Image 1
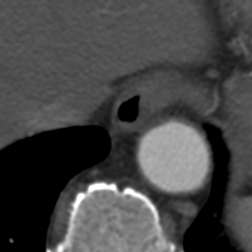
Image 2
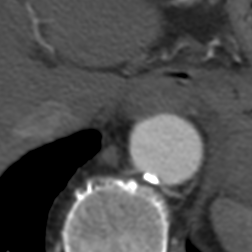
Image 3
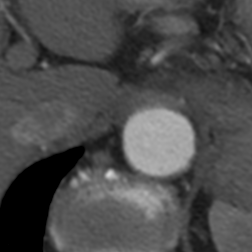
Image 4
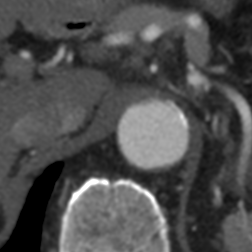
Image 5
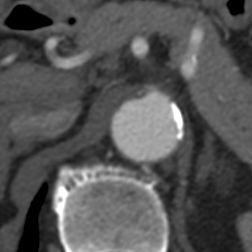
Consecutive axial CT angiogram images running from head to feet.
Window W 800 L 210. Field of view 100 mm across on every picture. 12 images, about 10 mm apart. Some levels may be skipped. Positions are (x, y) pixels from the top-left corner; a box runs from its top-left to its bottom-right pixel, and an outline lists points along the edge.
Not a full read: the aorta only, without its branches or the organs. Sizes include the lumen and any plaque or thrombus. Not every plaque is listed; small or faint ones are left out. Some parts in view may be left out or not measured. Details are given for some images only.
Image 3. Aorta (123, 105)-(194, 176): wider than usual, about 29 mm across.
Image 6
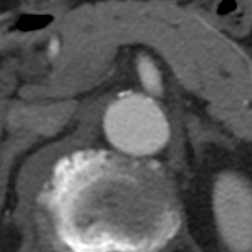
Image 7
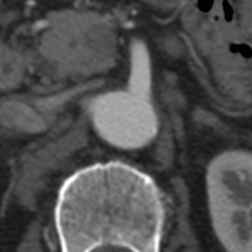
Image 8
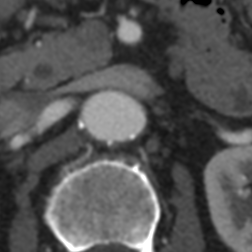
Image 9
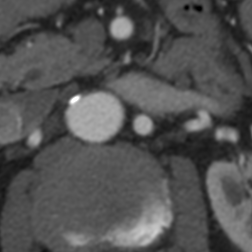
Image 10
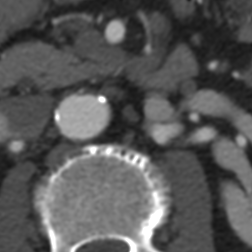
Image 9. Abdominal aorta (65, 91)-(123, 143): not aneurysmal, dissected or narrowed, about 22 mm across. Calcified plaque: (75, 99), along the right anterior wall.
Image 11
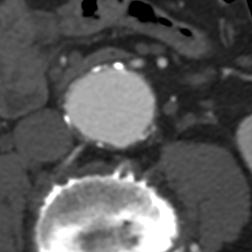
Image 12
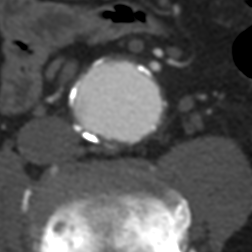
Image 11. Abdominal aorta (65, 64)-(155, 148): aneurysmal, 37 x 34 mm. Calcified plaque: (67, 118), along the right wall; (96, 69), along the anterior wall; (118, 65), on the anterior side.
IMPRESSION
Aneurysm of the abdominal aorta, seen from images 11 to 12, widest on image 12 (short axis about 36 mm). Mild dilatation of the aorta, seen from images 3 to 7. Calcified plaque and non-calcified plaque or thrombus.